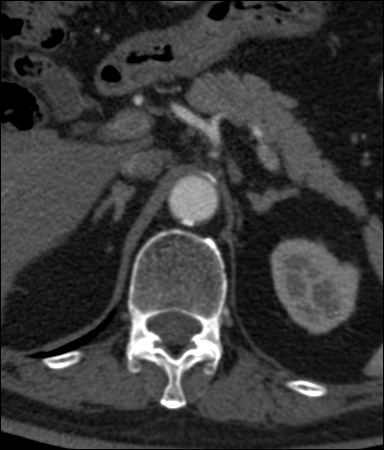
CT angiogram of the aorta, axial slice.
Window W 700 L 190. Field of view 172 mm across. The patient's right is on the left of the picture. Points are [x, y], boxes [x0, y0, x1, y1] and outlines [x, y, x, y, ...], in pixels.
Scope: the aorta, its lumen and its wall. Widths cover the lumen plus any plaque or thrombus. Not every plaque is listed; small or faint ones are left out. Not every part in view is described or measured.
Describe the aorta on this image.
Aorta: [171, 177, 215, 224]
- finding: not aneurysmal, dissected or narrowed
- size: 23 x 20 mm
- lumen: near 290 HU
- wall calcification: [186, 221], on the posterior side